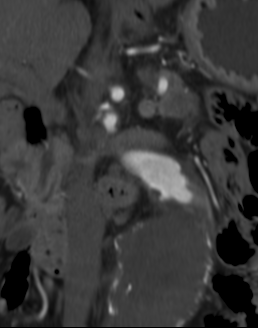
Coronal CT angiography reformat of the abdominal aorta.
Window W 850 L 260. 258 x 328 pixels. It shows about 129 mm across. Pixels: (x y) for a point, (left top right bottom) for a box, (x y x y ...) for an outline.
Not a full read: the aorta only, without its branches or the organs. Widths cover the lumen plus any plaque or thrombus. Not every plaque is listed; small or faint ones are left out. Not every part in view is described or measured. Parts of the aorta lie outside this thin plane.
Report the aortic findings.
[{"segment": "abdominal aorta", "location": "outline (130 150 147 150 149 153 167 155 169 158 161 177 150 192 142 184 144 182 142 177 138 177 135 172 127 172 131 169 127 167 121 156)", "finding": "single lumen, without aneurysm or stenosis", "size": "cut off-center by this plane"},
{"segment": "abdominal aorta", "location": "outline (170 158 190 161 191 171 206 190 206 202 213 203 206 206 214 210 206 223 211 225 209 279 199 286 202 294 183 326 103 326 108 322 113 279 120 269 115 238 136 223 161 219 151 190)", "finding": "aneurysmal dilatation", "size": "cut off-center by this plane", "patent lumen": "(173 184)", "non-calcified plaque or thrombus": "outline (179 160 190 161 206 190 200 229 211 226 200 248 209 249 209 261 199 291 192 293 194 309 174 326 107 326 106 318 119 314 112 291 121 277 120 238 161 219 151 190 159 200 196 199)"}]